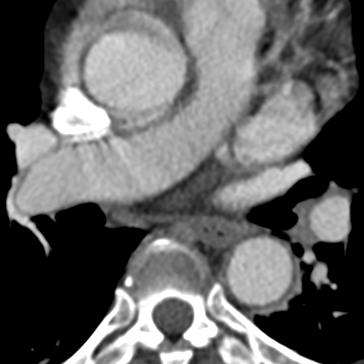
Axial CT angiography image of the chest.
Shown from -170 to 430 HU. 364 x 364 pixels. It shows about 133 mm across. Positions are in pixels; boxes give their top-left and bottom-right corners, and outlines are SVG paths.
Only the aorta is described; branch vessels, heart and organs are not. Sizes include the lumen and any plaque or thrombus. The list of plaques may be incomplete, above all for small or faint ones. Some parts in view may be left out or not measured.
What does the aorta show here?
[{"segment": "ascending aorta", "location": "x1=84 y1=28 x2=186 y2=111", "finding": "single lumen, without dissection or stenosis; this cut does not show the true width", "size": "about 30 mm wide, cut at a slant"},
{"segment": "descending aorta", "location": "x1=227 y1=239 x2=290 y2=304", "finding": "no aneurysm, dissection or stenosis", "size": "measuring 25 by 23 mm", "contrast-filled lumen": "about 260 HU"}]